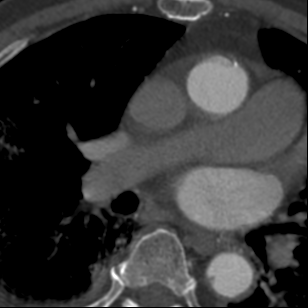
CT angiogram of the chest, axial slice.
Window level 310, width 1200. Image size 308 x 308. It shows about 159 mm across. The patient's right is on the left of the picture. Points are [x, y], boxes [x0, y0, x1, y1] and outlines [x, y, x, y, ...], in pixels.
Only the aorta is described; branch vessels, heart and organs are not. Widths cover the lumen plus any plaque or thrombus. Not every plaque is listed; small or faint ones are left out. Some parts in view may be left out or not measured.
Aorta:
Ascending aorta outline [213, 56, 221, 56, 237, 62, 247, 76, 245, 97, 237, 108, 227, 114, 213, 114, 204, 111, 191, 99, 187, 91, 187, 78, 190, 71, 202, 60]: not aneurysmal, dissected or narrowed, 32 x 30 mm.
Descending aorta outline [227, 251, 238, 252, 246, 257, 255, 273, 251, 289, 243, 297, 233, 300, 217, 297, 209, 289, 205, 278, 209, 263, 220, 253]: not aneurysmal, dissected or narrowed, about 25 mm across.
Summary:
No aneurysm, dissection or stenosis here.